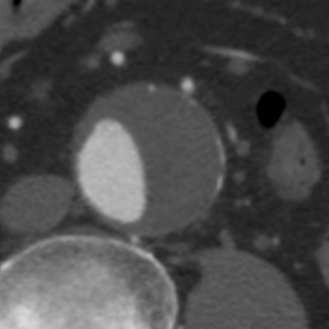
Transverse CT angiogram image through the abdomen.
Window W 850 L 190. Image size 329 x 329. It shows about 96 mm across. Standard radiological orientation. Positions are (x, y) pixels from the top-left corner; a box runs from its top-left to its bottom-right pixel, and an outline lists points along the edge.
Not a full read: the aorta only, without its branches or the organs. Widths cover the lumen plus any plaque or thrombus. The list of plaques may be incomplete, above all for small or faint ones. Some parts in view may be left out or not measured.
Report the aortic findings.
Abdominal aorta outline (137, 84) (167, 86) (193, 100) (212, 124) (221, 151) (214, 193) (195, 216) (170, 230) (139, 232) (116, 225) (93, 206) (77, 177) (75, 146) (86, 116) (107, 95): aneurysmal, measuring 44 by 42 mm. Contrast-filled lumen: (111, 172), on the right side, near 350 HU. Non-calcified wall material: outline (88, 117) (95, 124) (94, 131) (77, 153) (79, 128), on the right side; outline (137, 84) (174, 88) (186, 107) (193, 109) (198, 105) (212, 124) (221, 151) (214, 193) (195, 216) (170, 230) (159, 231) (151, 225) (140, 232) (120, 226) (121, 222) (133, 222) (141, 216) (146, 202) (144, 172) (130, 135) (117, 122) (98, 119) (94, 106) (119, 88), along the left wall.